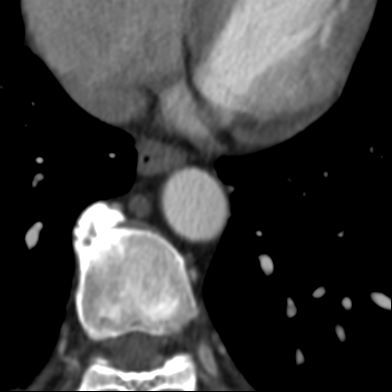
CT angiography of the chest, axial slice.
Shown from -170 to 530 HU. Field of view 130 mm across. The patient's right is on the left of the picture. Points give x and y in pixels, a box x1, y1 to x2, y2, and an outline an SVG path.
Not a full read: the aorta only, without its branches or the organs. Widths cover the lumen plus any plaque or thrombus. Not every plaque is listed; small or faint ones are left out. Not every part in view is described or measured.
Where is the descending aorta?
x1=165 y1=169 x2=225 y2=237.
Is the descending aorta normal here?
No aneurysm, dissection or stenosis.
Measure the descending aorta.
24 x 20 mm.
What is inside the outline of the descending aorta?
Contrast-filled lumen: near 290 HU.